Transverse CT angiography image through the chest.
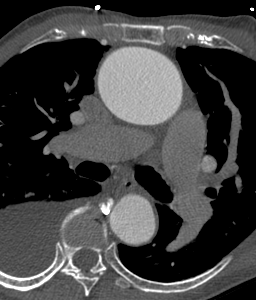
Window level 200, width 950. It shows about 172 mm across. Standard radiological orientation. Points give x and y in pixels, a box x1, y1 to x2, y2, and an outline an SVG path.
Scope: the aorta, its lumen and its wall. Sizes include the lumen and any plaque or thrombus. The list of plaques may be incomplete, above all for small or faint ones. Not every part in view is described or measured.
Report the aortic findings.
Ascending aorta outline M123 47H143L159 52L175 66L181 80L182 95L178 108L167 120L156 124H137L129 122L115 115L104 103L98 88L100 68L105 59L113 51Z: aneurysmal, measuring 59 by 51 mm.
Descending aorta outline M128 194H136L146 199L154 215L155 228L153 234L148 240L139 244L128 243L122 240L111 229L109 222V214L112 208L122 197Z: mild dilatation, about 32 mm across. Patent lumen: about 340 HU.